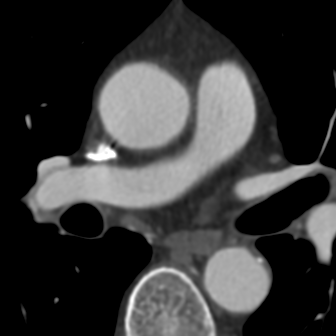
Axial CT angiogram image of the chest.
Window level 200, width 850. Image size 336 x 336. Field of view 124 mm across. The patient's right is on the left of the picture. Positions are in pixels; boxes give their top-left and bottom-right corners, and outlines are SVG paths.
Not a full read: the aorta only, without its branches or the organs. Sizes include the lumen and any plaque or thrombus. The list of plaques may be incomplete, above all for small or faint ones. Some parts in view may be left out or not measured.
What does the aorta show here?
Ascending aorta: x1=99 y1=62 x2=188 y2=148
- finding: single lumen, without aneurysm or stenosis
- size: 34 x 32 mm
Descending thoracic aorta: x1=204 y1=247 x2=268 y2=311
- finding: no aneurysm, dissection or stenosis
- size: about 24 mm across